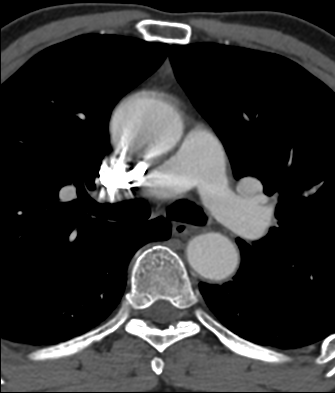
CT angiogram of the chest, axial slice.
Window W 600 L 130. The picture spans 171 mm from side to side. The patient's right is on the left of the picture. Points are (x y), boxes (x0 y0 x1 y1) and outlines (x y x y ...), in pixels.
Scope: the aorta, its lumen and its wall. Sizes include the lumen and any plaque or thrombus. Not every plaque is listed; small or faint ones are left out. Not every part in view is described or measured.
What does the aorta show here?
Ascending aorta: (110 92 182 161)
- finding: slightly wide (borderline), with no dissection or stenosis
- size: diameter about 36 mm
- patent lumen: near 220 HU
Descending thoracic aorta: (186 233 237 279)
- finding: single lumen, without aneurysm or stenosis
- size: measuring 27 by 24 mm
- patent lumen: about 230 HU